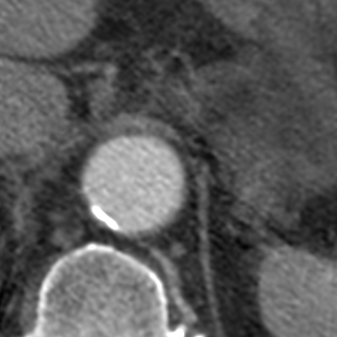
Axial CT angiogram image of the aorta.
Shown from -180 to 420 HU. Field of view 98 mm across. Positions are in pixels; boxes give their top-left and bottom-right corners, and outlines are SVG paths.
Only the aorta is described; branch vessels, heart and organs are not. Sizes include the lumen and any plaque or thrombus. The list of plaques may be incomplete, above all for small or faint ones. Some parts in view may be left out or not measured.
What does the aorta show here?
Aorta: x1=95 y1=141 x2=181 y2=236
- finding: single lumen, without aneurysm or stenosis
- size: about 26 mm across
- patent lumen: near 240 HU
- wall calcification: (x=112, y=223), along the right posterior wall